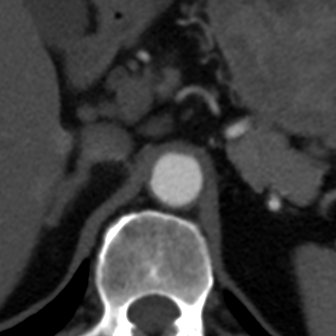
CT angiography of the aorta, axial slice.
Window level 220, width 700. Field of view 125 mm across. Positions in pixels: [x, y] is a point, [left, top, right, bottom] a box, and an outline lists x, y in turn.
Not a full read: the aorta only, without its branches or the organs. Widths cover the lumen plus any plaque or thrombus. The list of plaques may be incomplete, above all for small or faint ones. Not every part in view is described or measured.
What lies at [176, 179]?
Patent lumen of the aorta.
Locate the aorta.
[152, 155, 200, 203].
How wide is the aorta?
Measuring 19 by 18 mm.
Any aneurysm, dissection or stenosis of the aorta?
Not aneurysmal, dissected or narrowed.
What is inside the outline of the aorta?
Patent lumen: about 350 HU.